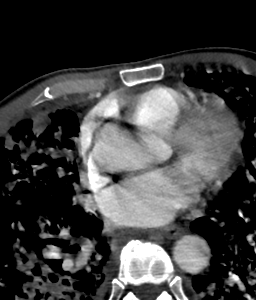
Axial CT angiography image of the chest.
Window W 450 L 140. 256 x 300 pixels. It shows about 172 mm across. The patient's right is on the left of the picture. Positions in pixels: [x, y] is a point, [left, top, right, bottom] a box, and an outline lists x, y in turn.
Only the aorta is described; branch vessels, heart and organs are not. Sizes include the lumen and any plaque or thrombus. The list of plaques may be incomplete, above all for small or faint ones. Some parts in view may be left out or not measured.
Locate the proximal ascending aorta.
[109, 140].
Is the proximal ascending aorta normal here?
No dissection or stenosis seen.
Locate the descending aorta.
[173, 236, 209, 271].
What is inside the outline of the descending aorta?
Patent lumen: near 220 HU.
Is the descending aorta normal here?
Single lumen, without aneurysm or stenosis.
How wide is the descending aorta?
Diameter about 24 mm.